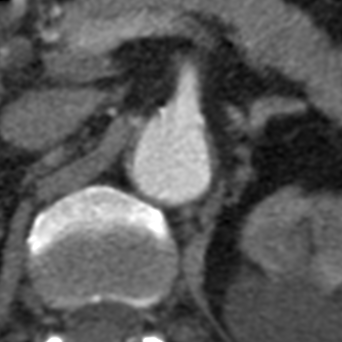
CT angiogram of the abdomen, axial slice.
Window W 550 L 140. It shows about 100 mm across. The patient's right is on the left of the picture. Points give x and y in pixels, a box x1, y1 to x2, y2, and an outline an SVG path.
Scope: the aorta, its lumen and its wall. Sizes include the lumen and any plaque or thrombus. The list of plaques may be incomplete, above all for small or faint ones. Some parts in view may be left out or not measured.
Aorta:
Abdominal aorta outline M161 105H187L201 112L208 184L201 193L182 203L148 196L133 176V156L140 133Z: no dissection or stenosis seen; the true width is hard to judge on this cut, short axis about 22 mm (oblique cut). Patent lumen: near 270 HU.
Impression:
No dissection or stenosis here.